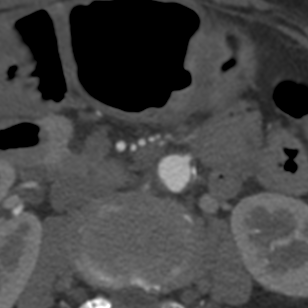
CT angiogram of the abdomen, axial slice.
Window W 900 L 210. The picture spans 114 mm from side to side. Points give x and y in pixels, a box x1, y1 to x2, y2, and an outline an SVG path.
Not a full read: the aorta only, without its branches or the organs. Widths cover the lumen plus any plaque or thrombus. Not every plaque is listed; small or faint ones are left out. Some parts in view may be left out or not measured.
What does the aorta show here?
Abdominal aorta outline M167 155H186L194 167V176L181 191H172L160 181L159 163Z: not aneurysmal, dissected or narrowed, 14 x 13 mm.